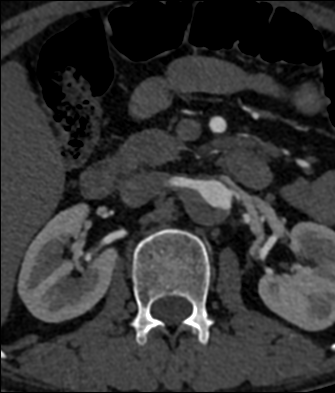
Axial CT angiogram image of the abdomen.
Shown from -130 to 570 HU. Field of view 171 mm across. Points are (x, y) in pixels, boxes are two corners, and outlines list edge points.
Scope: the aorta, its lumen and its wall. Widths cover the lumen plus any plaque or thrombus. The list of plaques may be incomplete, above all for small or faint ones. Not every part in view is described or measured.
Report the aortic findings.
Abdominal aorta (183, 181)-(230, 224): dissection, with two lumens, 25 x 22 mm. True lumen: outline (193, 181) (221, 183) (230, 192) (230, 205) (226, 209) (211, 205) (197, 189) (190, 188) (190, 183), on the left anterior side. False lumen: (201, 210), along the right posterior wall, near 50 HU.